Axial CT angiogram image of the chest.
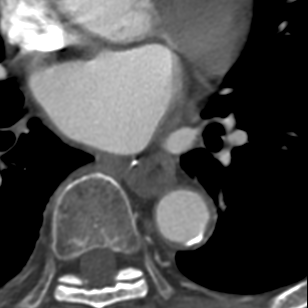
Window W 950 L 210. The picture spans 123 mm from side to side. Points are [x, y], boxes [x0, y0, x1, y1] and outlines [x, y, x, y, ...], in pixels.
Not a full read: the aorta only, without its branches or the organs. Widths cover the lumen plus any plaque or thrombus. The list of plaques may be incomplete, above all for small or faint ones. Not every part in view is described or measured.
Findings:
Descending aorta [156, 190, 212, 244]: no aneurysm, dissection or stenosis, diameter about 23 mm. Wall calcification: [196, 240], along the left posterior wall.
IMPRESSION
No aneurysm, dissection or stenosis here. Atherosclerosis, with aortic wall calcification.